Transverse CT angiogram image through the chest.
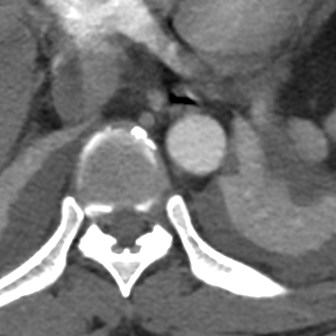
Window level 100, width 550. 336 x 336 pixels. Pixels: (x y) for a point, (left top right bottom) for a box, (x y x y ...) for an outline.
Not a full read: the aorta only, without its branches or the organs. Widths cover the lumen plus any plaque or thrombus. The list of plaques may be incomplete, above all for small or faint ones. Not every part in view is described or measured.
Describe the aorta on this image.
[{"segment": "descending aorta", "location": "(168 116 224 171)", "finding": "not aneurysmal, dissected or narrowed"}]